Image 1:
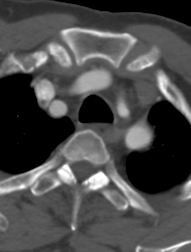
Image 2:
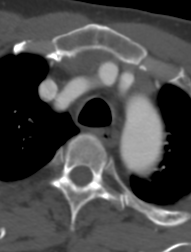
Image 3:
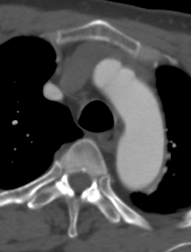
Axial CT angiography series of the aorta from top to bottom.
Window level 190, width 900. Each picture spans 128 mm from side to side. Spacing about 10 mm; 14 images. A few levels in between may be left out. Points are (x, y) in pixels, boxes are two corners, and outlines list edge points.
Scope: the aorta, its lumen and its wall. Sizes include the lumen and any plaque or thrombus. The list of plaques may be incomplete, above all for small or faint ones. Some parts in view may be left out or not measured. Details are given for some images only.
Image 2. Aortic arch (121, 97)-(161, 170): single lumen, without aneurysm or stenosis, cut lengthwise, about 26 mm wide.
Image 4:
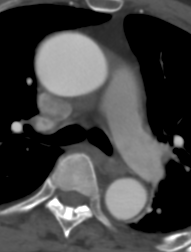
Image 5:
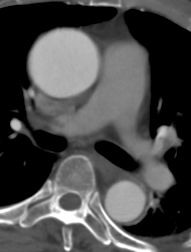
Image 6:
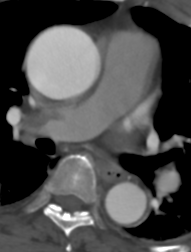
Image 6. Ascending aorta (27, 27)-(98, 98): aneurysmal, about 48 mm across. Descending thoracic aorta (106, 184)-(145, 222): no aneurysm, dissection or stenosis, about 26 mm across.
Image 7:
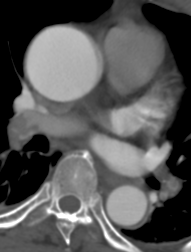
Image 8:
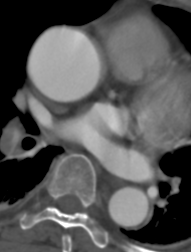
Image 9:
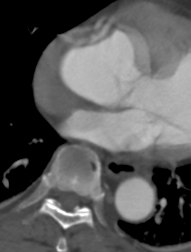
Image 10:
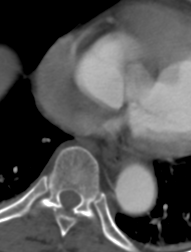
Image 7. Ascending aorta (26, 26)-(98, 100): aneurysmal dilatation, about 49 mm across. Descending thoracic aorta (107, 187)-(146, 224): single lumen, without aneurysm or stenosis, 27 x 25 mm.
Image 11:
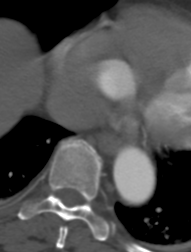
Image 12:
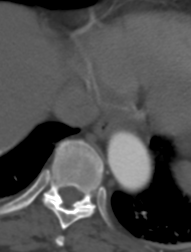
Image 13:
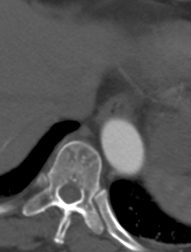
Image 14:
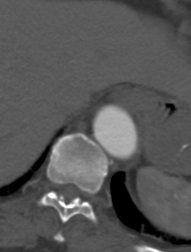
Image 14. Aorta (94, 106)-(136, 156): single lumen, without aneurysm or stenosis, short axis about 26 mm (oblique cut).
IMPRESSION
Aneurysm of the ascending aorta, seen from images 4 to 8, widest on image 7 (short axis about 48 mm).